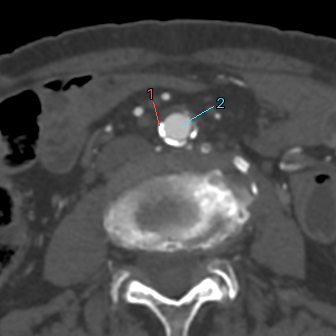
CT angiogram of the abdomen, axial slice.
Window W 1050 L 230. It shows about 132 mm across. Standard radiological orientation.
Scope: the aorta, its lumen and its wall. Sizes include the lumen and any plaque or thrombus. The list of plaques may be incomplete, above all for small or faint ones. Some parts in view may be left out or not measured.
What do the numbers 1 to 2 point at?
1. Wall calcification in the abdominal aorta.
2. Contrast-filled lumen of the abdominal aorta.
No aneurysm, dissection or stenosis here. Atherosclerosis, with aortic wall calcification.